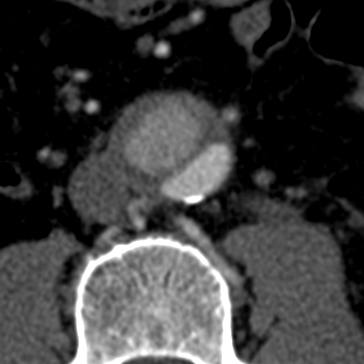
CT angiography of the abdomen, axial slice.
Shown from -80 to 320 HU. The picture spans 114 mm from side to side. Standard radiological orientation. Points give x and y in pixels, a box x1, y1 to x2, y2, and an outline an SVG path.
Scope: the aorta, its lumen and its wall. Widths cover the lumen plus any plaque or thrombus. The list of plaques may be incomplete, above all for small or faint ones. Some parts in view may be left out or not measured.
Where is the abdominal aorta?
Outline M161 90H183L202 99L215 112L230 150L226 176L196 204L157 200L138 192L122 176L113 156V136L122 116L137 101Z.
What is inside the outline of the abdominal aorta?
True lumen: outline M211 143H225L230 150V168L219 185L204 196L200 192L188 194L182 200L163 196L160 189L173 170L183 169Z, on the left posterior side. False lumen: outline M169 101L178 102L196 119L200 135L194 139L196 146L176 166H161L152 174L131 164L124 148L143 121V115Z, about 110 HU. Non-calcified plaque or thrombus: outline M161 90H183L204 101L215 112L224 141L192 154L201 136L200 104L194 105L193 117L179 98H167L143 113L136 129L126 135L123 153L146 173L172 170L157 200L138 192L122 176L113 156V136L137 101Z, along the right anterior wall. Calcified plaque: (x=193, y=199), along the posterior wall.
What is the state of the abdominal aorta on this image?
Dissection.
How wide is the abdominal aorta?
About 36 mm across.